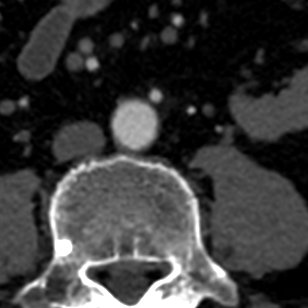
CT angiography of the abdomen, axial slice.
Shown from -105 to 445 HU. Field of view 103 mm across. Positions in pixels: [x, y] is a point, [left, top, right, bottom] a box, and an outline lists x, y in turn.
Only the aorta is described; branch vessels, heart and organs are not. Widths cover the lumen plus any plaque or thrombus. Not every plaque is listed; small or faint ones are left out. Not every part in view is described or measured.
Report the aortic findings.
Abdominal aorta: [115, 104, 154, 147]
- finding: single lumen, without aneurysm or stenosis
- size: measuring 15 by 13 mm
- patent lumen: about 260 HU